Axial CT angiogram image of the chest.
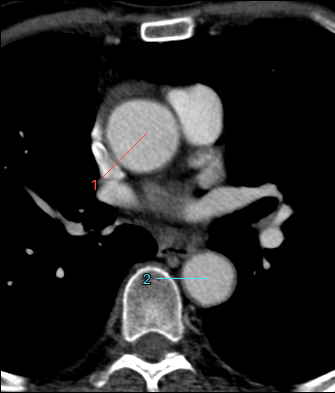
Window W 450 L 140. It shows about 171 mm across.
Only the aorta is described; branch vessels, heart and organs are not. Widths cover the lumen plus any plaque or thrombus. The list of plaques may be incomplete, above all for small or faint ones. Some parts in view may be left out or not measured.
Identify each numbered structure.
1. Lumen of the ascending aorta.
2. Lumen of the descending thoracic aorta.
Borderline calibre of the ascending aorta. Atherosclerosis, with non-calcified plaque or thrombus.